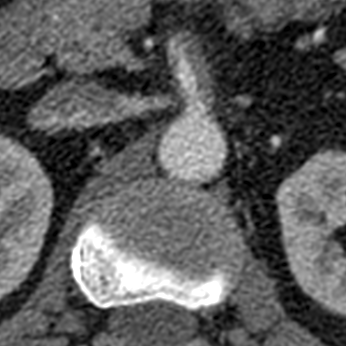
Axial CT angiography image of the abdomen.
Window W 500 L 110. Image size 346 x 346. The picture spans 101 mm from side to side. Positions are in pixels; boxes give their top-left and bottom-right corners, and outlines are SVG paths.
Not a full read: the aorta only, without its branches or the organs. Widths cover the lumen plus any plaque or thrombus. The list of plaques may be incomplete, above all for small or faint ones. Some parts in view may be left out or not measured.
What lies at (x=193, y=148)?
Lumen of the abdominal aorta.
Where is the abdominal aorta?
Outline M192 103H202L209 110L225 142L221 167L206 180L174 178L159 158L162 138Z.
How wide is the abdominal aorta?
Measuring 22 by 18 mm.
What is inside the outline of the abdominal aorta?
Lumen: near 200 HU.
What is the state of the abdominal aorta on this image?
Single lumen, without aneurysm or stenosis.